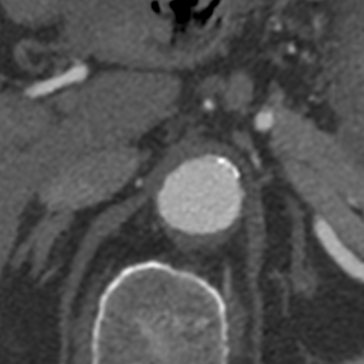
Transverse CT angiogram image through the aorta.
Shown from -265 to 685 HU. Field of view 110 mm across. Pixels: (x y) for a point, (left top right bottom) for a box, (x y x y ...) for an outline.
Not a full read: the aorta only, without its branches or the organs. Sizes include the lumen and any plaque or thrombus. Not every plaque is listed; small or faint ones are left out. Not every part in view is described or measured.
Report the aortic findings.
Aorta outline (201 155 223 158 238 171 241 200 227 236 212 247 196 250 173 236 162 214 160 193 183 164 190 164): single lumen, without aneurysm or stenosis, about 26 mm across. Contrast-filled lumen: outline (198 158 229 173 238 191 238 207 230 222 207 232 174 225 164 216 160 205 166 181 183 164). Non-calcified plaque or thrombus: outline (228 225 231 228 227 236 204 250 180 243 170 228 178 226 185 231 207 233), along the posterior wall, near 50 HU. Wall calcification: (221 160), along the left anterior wall.